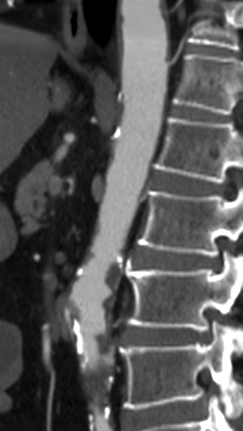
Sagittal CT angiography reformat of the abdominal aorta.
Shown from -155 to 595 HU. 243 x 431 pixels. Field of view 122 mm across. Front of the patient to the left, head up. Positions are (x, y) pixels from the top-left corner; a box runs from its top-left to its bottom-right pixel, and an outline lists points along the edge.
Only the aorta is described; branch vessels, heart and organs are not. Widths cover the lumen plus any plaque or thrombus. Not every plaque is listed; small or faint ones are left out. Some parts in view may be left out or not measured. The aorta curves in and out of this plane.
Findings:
Aorta from the descending thoracic part to the abdominal part outline (119, 0) (163, 1) (170, 64) (160, 126) (109, 304) (115, 350) (112, 381) (104, 390) (110, 411) (102, 411) (89, 408) (72, 315) (63, 302) (100, 230) (112, 137) (125, 110) (118, 101): not aneurysmal, dissected or narrowed, up to about 24 mm wide on this picture. Lumen: (144, 73), near 340 HU. Non-calcified plaque or thrombus: outline (105, 330) (110, 337) (112, 354) (110, 359) (102, 356) (103, 361) (112, 367) (101, 400) (106, 406) (90, 408) (88, 402) (92, 400) (87, 398) (80, 374) (97, 364) (100, 356) (95, 336); outline (111, 263) (116, 263) (120, 272) (115, 284) (115, 295) (109, 304) (111, 321) (107, 324) (102, 303) (111, 293) (110, 287) (104, 280); (162, 8). Calcified plaque: (79, 348); (80, 271); (107, 410); (117, 133); (119, 259).
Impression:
No aneurysm, dissection or stenosis here. Atherosclerosis, with calcified plaque and non-calcified plaque or thrombus.